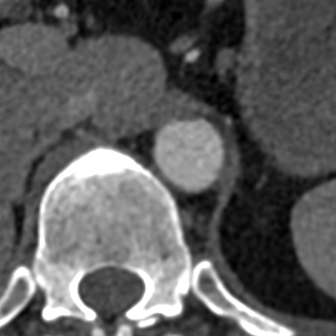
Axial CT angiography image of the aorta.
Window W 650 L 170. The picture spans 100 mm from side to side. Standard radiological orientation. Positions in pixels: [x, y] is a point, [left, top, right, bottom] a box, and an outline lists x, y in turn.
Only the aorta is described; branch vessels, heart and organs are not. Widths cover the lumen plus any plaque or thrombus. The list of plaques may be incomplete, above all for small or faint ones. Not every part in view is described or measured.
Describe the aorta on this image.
Aorta: [156, 122, 220, 189]
- finding: no aneurysm, dissection or stenosis
- size: diameter about 20 mm
- patent lumen: about 240 HU